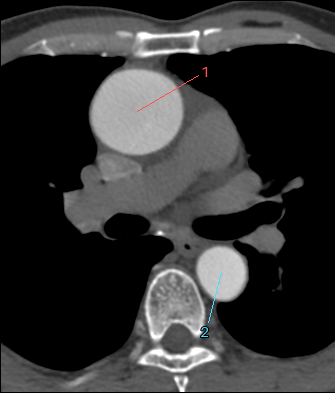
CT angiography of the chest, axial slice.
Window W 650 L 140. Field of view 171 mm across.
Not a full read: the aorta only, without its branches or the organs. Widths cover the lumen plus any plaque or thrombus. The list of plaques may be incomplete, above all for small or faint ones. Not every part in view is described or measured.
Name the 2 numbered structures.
1. Patent lumen of the ascending aorta.
2. Patent lumen of the descending thoracic aorta.
Aneurysm of the ascending aorta.